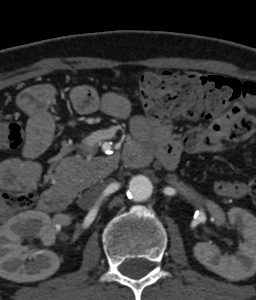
Transverse CT angiogram image through the abdomen.
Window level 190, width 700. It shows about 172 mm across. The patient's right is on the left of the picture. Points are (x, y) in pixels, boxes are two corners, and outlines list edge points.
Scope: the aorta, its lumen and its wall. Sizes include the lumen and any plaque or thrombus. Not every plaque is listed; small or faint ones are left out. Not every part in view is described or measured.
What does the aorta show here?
Abdominal aorta (127, 176)-(151, 200): single lumen, without aneurysm or stenosis, about 17 mm across. Calcified plaque: (129, 195), on the right posterior side.